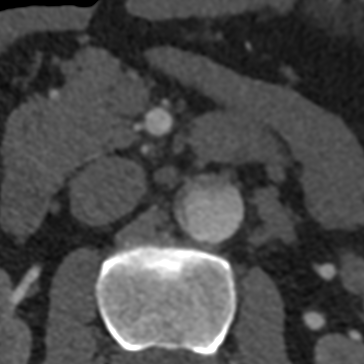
Transverse CT angiography image through the abdomen.
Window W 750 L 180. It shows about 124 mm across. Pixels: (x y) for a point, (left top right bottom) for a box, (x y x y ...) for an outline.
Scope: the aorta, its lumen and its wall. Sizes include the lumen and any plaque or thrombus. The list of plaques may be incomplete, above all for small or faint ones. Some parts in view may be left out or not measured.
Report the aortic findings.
Abdominal aorta (174 173 240 241): not aneurysmal, dissected or narrowed, diameter about 23 mm. Patent lumen: (213 217), along the left posterior wall, about 220 HU. Non-calcified plaque or thrombus: outline (197 173 216 173 231 187 215 192 193 190 185 200 187 225 182 227 174 215 174 196 178 188), on the right anterior side, near 80 HU.